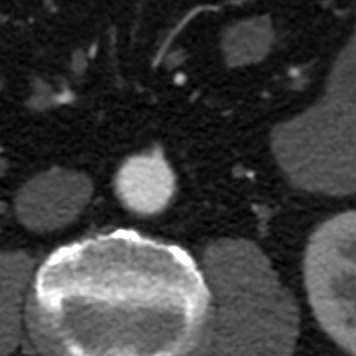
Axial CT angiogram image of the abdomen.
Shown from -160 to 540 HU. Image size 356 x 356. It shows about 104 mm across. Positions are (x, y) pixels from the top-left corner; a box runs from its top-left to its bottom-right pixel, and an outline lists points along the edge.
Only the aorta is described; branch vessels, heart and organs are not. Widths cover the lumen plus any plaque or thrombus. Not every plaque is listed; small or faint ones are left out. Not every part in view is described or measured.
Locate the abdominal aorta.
Outline (137, 156) (158, 156) (172, 175) (172, 194) (156, 210) (127, 208) (115, 191) (120, 170).
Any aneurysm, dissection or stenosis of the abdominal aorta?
Single lumen, without aneurysm or stenosis.
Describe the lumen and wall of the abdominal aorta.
Patent lumen: about 360 HU.
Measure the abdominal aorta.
About 17 mm across.